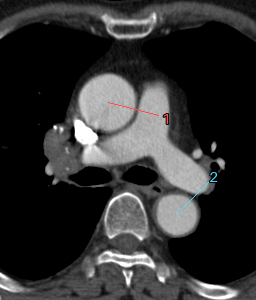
CT angiography of the chest, axial slice.
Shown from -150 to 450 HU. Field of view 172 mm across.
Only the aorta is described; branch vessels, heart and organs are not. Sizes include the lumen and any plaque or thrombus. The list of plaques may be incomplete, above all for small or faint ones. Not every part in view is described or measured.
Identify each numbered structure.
1. Contrast-filled lumen of the ascending aorta.
2. Contrast-filled lumen of the descending aorta.
Borderline calibre of the ascending aorta.